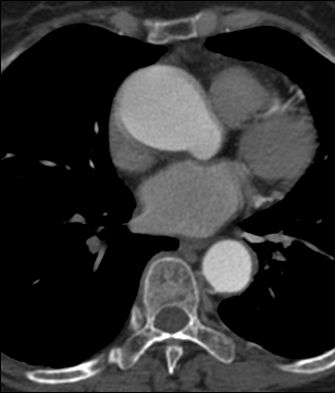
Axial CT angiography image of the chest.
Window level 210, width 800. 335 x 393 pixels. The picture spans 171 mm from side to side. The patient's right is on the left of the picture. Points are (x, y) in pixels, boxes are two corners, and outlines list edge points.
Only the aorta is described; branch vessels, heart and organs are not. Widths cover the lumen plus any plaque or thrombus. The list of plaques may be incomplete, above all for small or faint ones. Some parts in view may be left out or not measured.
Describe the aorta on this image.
Descending aorta: (203, 241)-(251, 294)
- finding: not aneurysmal, dissected or narrowed
- size: measuring 29 by 25 mm
- lumen: about 410 HU